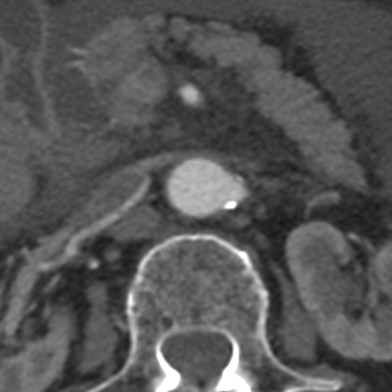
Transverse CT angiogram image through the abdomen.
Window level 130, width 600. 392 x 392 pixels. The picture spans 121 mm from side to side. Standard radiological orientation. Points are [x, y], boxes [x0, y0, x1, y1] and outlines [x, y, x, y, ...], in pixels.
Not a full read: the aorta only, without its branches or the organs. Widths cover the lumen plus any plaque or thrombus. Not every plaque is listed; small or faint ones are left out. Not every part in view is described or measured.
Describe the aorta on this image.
Abdominal aorta [169, 161, 242, 212]: not aneurysmal, dissected or narrowed, short axis about 16 mm (oblique cut). Wall calcification: [231, 204], along the left posterior wall.